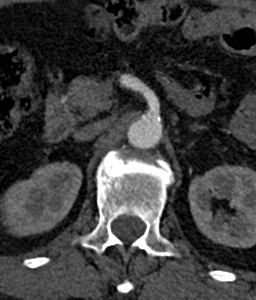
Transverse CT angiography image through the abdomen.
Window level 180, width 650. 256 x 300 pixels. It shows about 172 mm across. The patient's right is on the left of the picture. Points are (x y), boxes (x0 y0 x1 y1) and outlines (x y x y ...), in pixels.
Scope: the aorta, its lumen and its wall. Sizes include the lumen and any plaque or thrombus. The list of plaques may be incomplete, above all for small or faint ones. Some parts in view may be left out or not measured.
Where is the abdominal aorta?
Outline (147 114 157 114 159 116 161 135 152 146 136 146 130 141 129 128 142 115).
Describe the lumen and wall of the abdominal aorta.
Lumen: near 280 HU. Calcified plaque: (158 119), on the left anterior side.
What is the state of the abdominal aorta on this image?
Single lumen, without aneurysm or stenosis.
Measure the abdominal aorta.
Measuring 25 by 20 mm.